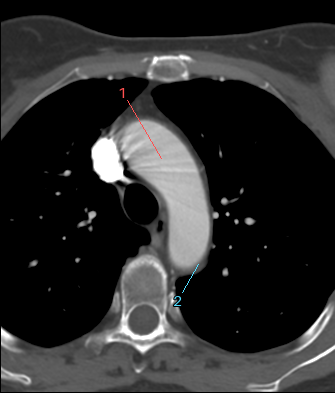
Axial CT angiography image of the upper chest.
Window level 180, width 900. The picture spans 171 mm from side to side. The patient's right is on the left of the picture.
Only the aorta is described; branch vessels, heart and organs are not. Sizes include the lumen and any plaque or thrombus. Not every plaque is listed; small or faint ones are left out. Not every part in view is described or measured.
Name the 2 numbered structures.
1. Lumen of the aortic arch.
2. Non-calcified plaque or thrombus in the aortic arch.
No aneurysm, dissection or stenosis here. Atherosclerosis, with non-calcified plaque or thrombus.